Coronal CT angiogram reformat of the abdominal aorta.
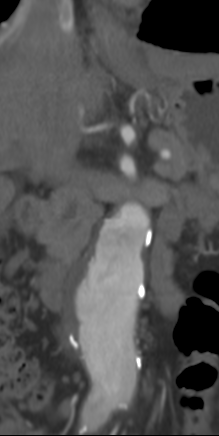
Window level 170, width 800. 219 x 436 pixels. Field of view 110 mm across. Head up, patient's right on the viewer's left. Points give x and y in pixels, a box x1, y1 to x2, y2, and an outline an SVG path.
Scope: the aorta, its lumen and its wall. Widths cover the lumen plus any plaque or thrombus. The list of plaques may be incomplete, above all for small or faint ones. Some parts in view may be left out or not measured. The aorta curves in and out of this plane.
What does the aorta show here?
Abdominal aorta: x1=63 y1=206 x2=152 y2=405
- finding: aneurysm
- size: greatest width here about 36 mm
- non-calcified wall material: outline M95 231L99 232L95 253H91L90 261L85 262L88 272L75 298L76 316L80 322L77 339L67 325L70 319L65 312L72 309L70 294L64 287L71 283L69 278L87 253Z; (x=111, y=214); outline M135 385L140 387L136 392L140 397L134 405H128L127 401Z
- wall calcification: (x=138, y=361); (x=141, y=291); (x=148, y=239)